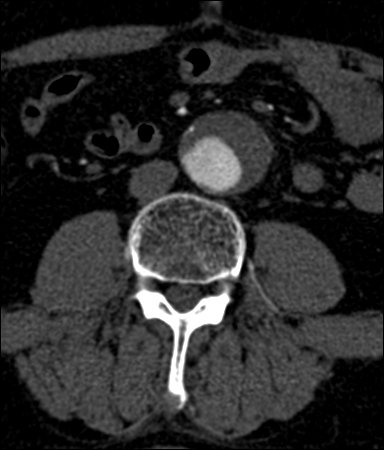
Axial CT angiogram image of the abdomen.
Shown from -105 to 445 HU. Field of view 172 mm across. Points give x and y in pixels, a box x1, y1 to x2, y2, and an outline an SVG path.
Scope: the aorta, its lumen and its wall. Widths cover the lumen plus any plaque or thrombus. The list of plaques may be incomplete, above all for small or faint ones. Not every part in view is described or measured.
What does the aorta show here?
Abdominal aorta: x1=180 y1=111 x2=270 y2=194
- finding: aneurysm
- size: measuring 41 by 37 mm
- patent lumen: (x=212, y=165), on the right posterior side
- non-calcified plaque or thrombus: (x=242, y=137), along the left anterior wall, near 30 HU